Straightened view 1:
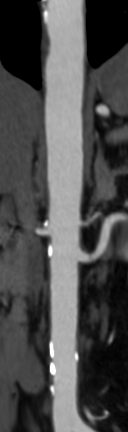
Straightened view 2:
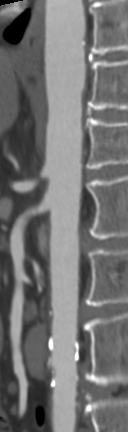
CT angiogram: the aorta straightened along its center line, two perpendicular views.
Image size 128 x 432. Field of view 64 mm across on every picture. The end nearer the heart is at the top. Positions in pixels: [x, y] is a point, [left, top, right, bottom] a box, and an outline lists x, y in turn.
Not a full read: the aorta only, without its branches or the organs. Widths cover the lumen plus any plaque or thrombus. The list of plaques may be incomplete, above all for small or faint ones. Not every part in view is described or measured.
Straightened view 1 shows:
Aorta from the descending thoracic part to the abdominal part: [42, 0, 88, 431]
- finding: single lumen, without aneurysm or stenosis
- size: greatest width here about 20 mm
- non-calcified wall material: [46, 43], near 30 HU
- wall calcification: [46, 13]; [46, 224]; [50, 251]; [52, 352]; [52, 369]; [76, 356]
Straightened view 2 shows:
Aorta from the descending thoracic part to the abdominal part: [44, 0, 87, 431]
- finding: no aneurysm, dissection or stenosis
- size: greatest width here about 21 mm
- wall calcification: [50, 344]; [53, 384]; [76, 357]
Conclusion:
No aneurysm, dissection or stenosis here. Atherosclerosis, with calcified and non-calcified wall material.